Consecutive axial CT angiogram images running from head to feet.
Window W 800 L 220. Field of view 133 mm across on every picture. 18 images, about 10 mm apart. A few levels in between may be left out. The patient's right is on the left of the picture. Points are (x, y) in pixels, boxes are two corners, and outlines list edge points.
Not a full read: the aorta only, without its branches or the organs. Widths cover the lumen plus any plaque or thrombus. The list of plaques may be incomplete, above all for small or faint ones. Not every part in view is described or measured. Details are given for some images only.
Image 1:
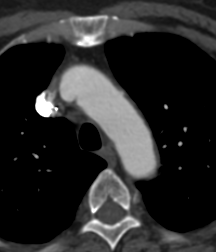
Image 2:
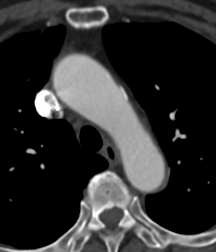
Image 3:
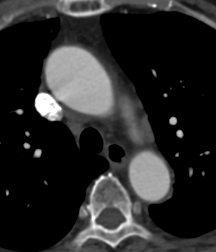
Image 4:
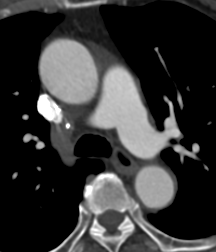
Image 4. Ascending aorta (40, 39)-(97, 103): single lumen, without dissection or stenosis; this cut does not show the true width, short axis about 34 mm (oblique cut). Descending aorta (135, 166)-(173, 207): single lumen, without aneurysm or stenosis, 27 x 24 mm.
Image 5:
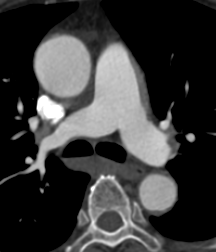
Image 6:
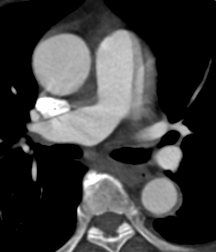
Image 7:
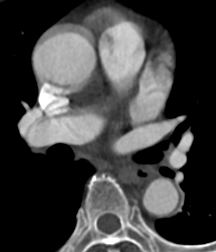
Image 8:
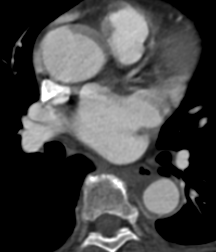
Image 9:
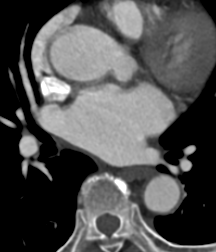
Image 7. Descending aorta (143, 179)-(178, 215): no aneurysm, dissection or stenosis, 23 x 22 mm.
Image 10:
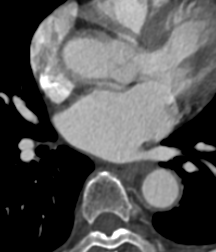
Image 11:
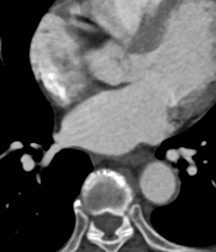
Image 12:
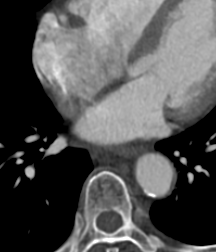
Image 12. Descending aorta (136, 154)-(175, 197): not aneurysmal, dissected or narrowed, short axis about 24 mm (oblique cut). Wall calcification: (151, 194), along the posterior wall.
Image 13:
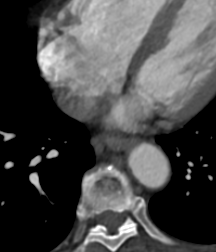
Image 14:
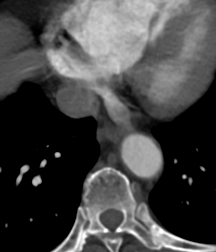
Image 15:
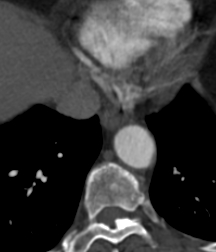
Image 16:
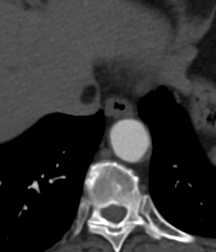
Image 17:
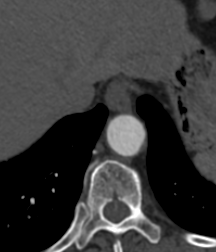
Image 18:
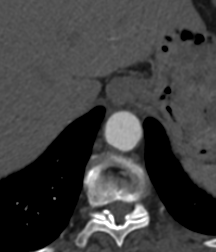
Image 17. Aorta (107, 115)-(146, 155): no aneurysm, dissection or stenosis, diameter about 25 mm. Non-calcified wall material: (143, 147), on the left posterior side.
Conclusion:
Borderline calibre of the ascending aorta, seen from images 5 to 6. No dissection or stenosis on these images. Atherosclerosis, with calcified and non-calcified wall material.